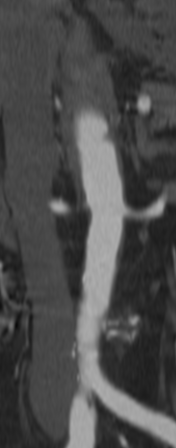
Coronal CT angiography reformat of the abdominal aorta.
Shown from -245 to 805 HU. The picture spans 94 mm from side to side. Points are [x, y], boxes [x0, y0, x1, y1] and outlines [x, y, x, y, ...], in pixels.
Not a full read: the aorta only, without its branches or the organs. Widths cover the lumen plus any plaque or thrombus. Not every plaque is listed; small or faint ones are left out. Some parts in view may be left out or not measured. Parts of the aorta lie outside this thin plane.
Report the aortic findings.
Aorta from the diaphragm to the abdominal part outline [83, 112, 105, 122, 125, 214, 120, 261, 99, 320, 96, 358, 103, 382, 88, 399, 74, 401, 79, 372, 70, 353, 78, 342, 92, 219, 77, 146]: single lumen, without aneurysm or stenosis, only partly in this plane. Non-calcified plaque or thrombus: outline [120, 244, 123, 246, 120, 261, 116, 263, 116, 253].